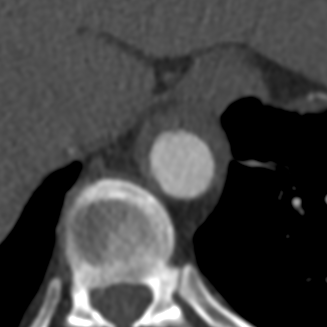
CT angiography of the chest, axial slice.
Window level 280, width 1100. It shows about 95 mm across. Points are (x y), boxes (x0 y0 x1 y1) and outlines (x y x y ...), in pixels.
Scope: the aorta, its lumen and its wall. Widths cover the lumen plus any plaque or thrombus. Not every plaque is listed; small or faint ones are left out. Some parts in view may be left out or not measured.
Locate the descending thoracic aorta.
(137 108 226 196).
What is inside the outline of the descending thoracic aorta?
Patent lumen: (182 164), along the posterior wall, 55% of the cross-section, about 440 HU. Wall thickening: (190 122), along the anterior wall, about 50 HU.
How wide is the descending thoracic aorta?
Diameter about 26 mm.
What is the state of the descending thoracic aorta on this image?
Non-enhancing wall thickening beside the lumen.